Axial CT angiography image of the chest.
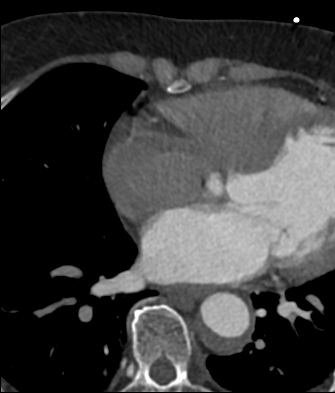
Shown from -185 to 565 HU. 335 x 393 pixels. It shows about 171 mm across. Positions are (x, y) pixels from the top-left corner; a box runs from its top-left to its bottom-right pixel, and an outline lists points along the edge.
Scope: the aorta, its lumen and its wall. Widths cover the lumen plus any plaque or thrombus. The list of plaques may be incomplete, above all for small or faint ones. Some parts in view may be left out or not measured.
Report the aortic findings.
Descending thoracic aorta (197, 293)-(253, 351): single lumen, without aneurysm or stenosis, diameter about 30 mm. Contrast-filled lumen: (226, 314), on the anterior side. Non-calcified plaque or thrombus: outline (199, 315) (212, 331) (220, 337) (227, 338) (243, 334) (249, 325) (249, 319) (252, 318) (252, 337) (239, 350) (211, 349) (198, 336) (197, 318), on the posterior side, about 60 HU.